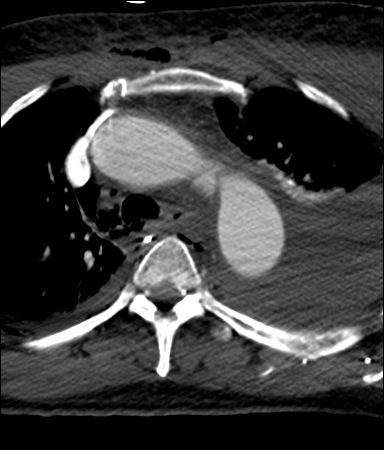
CT angiography of the upper chest, axial slice.
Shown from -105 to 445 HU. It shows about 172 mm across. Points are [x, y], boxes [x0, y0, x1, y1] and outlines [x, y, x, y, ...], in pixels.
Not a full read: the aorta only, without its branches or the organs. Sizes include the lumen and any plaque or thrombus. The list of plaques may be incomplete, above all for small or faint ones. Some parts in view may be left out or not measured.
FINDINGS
Aortic arch outline [105, 116, 138, 117, 170, 126, 224, 174, 243, 177, 257, 185, 281, 215, 275, 263, 258, 275, 245, 275, 233, 268, 219, 242, 225, 228, 221, 202, 190, 177, 168, 179, 155, 185, 132, 185, 92, 167, 86, 158, 87, 137]: partly dissected, cut lengthwise, about 29 mm wide. True lumen: about 260 HU. False lumen: [208, 187], about 200 HU.
Impression:
Dissection in part of the aortic arch.